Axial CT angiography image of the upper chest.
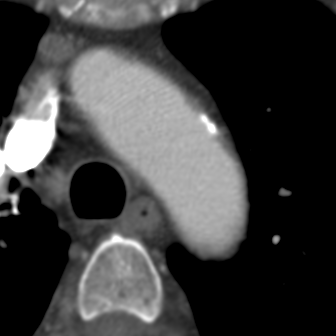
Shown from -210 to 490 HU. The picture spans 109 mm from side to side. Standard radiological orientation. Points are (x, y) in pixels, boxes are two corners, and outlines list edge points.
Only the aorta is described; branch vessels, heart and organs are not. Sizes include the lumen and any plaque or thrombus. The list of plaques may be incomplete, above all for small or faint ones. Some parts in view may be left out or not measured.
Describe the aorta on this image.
Aortic arch outline (92, 50) (111, 50) (125, 60) (150, 67) (171, 81) (195, 110) (202, 110) (217, 125) (223, 148) (237, 164) (243, 193) (243, 222) (229, 243) (212, 249) (189, 241) (164, 201) (102, 139) (96, 125) (77, 104) (71, 90) (71, 69) (82, 54): single lumen, without aneurysm or stenosis, cut lengthwise, about 29 mm wide. Wall calcification: (211, 127).